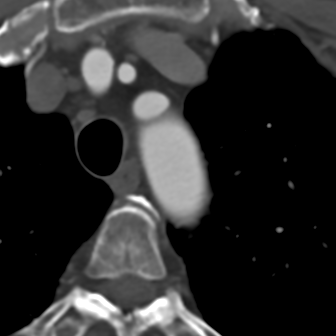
Axial CT angiogram image of the upper chest.
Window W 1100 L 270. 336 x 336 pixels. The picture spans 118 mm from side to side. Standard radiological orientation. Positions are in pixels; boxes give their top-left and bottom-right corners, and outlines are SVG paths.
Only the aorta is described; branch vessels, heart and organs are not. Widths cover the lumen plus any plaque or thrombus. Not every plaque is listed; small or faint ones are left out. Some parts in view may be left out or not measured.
Findings:
Aortic arch outline M154 118L179 124L195 146L202 190L196 207L188 213L167 209L153 189L144 163L142 134Z: single lumen, without aneurysm or stenosis, seen along its length, about 18 mm in width.
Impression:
No aneurysm, dissection or stenosis here.